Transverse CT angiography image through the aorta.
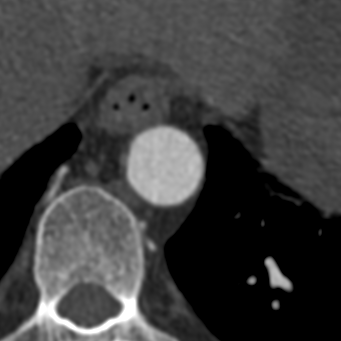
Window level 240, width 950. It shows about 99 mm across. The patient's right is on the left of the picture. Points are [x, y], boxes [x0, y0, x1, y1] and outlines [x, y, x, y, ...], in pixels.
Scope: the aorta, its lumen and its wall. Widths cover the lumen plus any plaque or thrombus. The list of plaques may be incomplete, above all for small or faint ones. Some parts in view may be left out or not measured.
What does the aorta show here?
Aorta [126, 127, 201, 204]: single lumen, without aneurysm or stenosis, diameter about 23 mm.